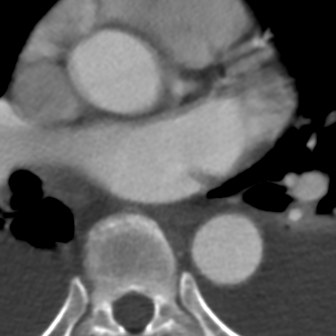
Axial CT angiography image of the chest.
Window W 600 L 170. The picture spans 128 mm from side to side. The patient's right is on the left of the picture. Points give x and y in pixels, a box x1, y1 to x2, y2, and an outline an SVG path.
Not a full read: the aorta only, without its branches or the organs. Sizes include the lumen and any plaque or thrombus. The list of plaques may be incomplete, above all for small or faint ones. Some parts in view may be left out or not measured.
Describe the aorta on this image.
Ascending aorta x1=70 y1=31 x2=160 y2=112: not aneurysmal, dissected or narrowed, short axis about 30 mm (oblique cut).
Descending thoracic aorta x1=193 y1=215 x2=260 y2=282: single lumen, without aneurysm or stenosis, 27 x 26 mm.